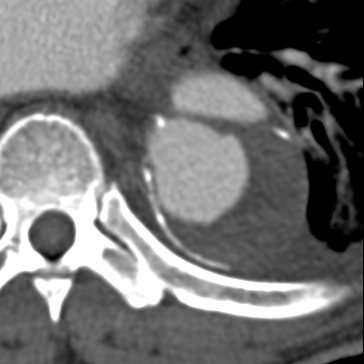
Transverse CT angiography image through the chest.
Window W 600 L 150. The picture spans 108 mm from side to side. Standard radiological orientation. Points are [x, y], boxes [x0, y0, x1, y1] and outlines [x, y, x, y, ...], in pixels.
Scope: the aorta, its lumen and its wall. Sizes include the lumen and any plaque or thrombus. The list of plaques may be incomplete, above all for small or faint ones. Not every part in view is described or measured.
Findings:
Descending aorta [144, 74, 304, 264]: dissection, with two lumens, about 46 mm wide, cut at a slant. True lumen: [215, 96], on the anterior side, about 240 HU. False lumen: outline [178, 118, 197, 122, 220, 136, 233, 136, 243, 150, 247, 170, 241, 193, 207, 222, 176, 216, 158, 202, 155, 165, 149, 157, 151, 134, 167, 120], on the right side, near 250 HU. Non-calcified plaque or thrombus: outline [170, 101, 179, 111, 229, 120, 252, 122, 266, 109, 275, 116, 272, 136, 290, 143, 302, 168, 304, 206, 295, 229, 269, 255, 227, 264, 171, 229, 169, 212, 206, 224, 229, 208, 242, 193, 248, 168, 234, 135, 220, 135, 184, 117, 168, 119, 162, 107], along the left posterior wall. Calcified plaque: [148, 176], along the right wall; [161, 122], on the right anterior side; [283, 134], along the left anterior wall.
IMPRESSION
Dissection of the descending aorta. Calcified plaque.